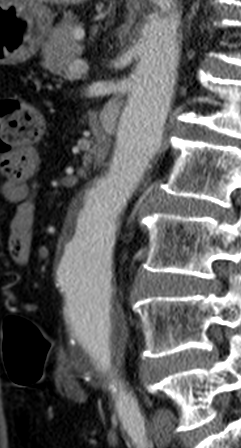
CT angiography of the abdomen, sagittal view.
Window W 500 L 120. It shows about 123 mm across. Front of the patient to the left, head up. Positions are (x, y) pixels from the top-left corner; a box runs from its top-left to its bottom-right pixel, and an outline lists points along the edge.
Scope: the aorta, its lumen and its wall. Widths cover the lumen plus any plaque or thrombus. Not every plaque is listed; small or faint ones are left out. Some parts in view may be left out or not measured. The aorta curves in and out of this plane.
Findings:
Aorta from the descending thoracic part to the abdominal part outline (150, 0) (172, 0) (180, 22) (175, 83) (159, 148) (117, 215) (112, 288) (65, 294) (57, 281) (64, 253) (57, 251) (57, 240) (74, 201) (110, 169) (129, 94) (121, 91) (121, 80) (139, 62) (127, 62) (124, 54) (142, 36) (146, 16) (160, 11): mild dilatation in the abdominal part, up to about 26 mm wide on this picture. Non-calcified plaque or thrombus: outline (76, 199) (83, 200) (83, 207) (77, 215) (73, 235) (64, 244) (64, 250) (58, 251) (57, 240) (64, 232) (62, 229) (66, 225) (64, 222) (67, 211).
Abdominal aorta (63, 289)-(133, 400): aneurysmal, only partly in this plane. Patent lumen: outline (100, 289) (112, 290) (109, 309) (111, 323) (109, 335) (111, 358) (109, 362) (111, 366) (105, 372) (93, 364) (91, 356) (72, 336) (64, 313) (67, 295) (99, 291), near 200 HU. Non-calcified plaque or thrombus: outline (113, 292) (122, 306) (121, 313) (126, 316) (126, 337) (119, 356) (122, 363) (117, 372) (119, 377) (114, 377) (111, 371) (107, 384) (90, 384) (70, 359) (68, 344) (76, 340) (97, 369) (104, 373) (110, 370), about 30 HU.
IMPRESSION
Mild dilatation of the abdominal aorta. Aneurysm of the abdominal aorta. Non-calcified plaque or thrombus.